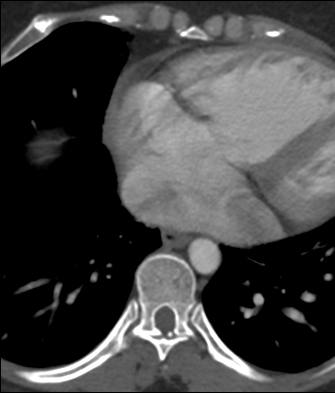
Axial CT angiography image of the chest.
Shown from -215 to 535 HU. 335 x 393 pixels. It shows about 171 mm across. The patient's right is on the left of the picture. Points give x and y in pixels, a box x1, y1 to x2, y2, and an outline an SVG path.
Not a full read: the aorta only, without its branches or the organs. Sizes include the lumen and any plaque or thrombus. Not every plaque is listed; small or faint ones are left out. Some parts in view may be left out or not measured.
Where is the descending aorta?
x1=191 y1=240 x2=216 y2=271.
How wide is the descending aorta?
About 13 mm wide, cut at a slant.
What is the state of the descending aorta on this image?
Unremarkable.
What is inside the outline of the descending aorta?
Patent lumen: about 280 HU.